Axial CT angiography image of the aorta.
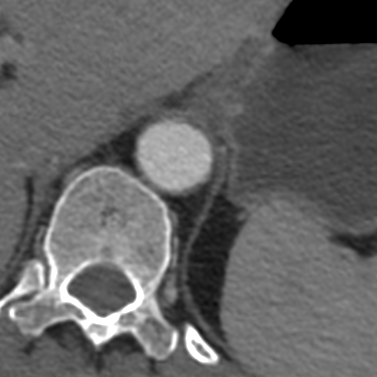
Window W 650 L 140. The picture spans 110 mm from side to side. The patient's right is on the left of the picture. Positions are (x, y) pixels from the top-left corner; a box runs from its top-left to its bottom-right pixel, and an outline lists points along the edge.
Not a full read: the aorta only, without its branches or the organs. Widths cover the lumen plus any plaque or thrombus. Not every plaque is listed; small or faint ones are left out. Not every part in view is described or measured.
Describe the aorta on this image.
Aorta: outline (165, 122) (190, 126) (209, 145) (207, 173) (181, 190) (168, 190) (154, 183) (139, 161) (139, 138) (151, 126)
- finding: no aneurysm, dissection or stenosis
- size: 22 x 20 mm